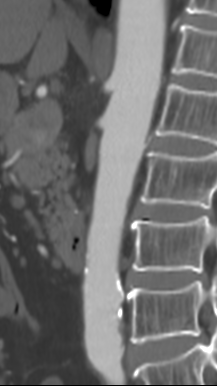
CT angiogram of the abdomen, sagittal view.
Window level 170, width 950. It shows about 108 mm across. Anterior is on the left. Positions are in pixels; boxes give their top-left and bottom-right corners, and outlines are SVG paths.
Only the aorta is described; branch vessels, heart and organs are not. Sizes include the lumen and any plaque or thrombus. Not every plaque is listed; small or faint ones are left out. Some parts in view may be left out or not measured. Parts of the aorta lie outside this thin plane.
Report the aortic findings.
Aorta from the descending thoracic part to the abdominal part outline M120 0H167V18L160 87L127 201L118 251L117 269L122 291L120 330L121 345L124 346L120 358L122 372L107 382L91 364L82 340L81 333L85 332L82 281L102 124L111 95Z: no aneurysm, dissection or stenosis, greatest width here about 24 mm. Calcified plaque: (x=86, y=270); (x=119, y=287); (x=120, y=312).